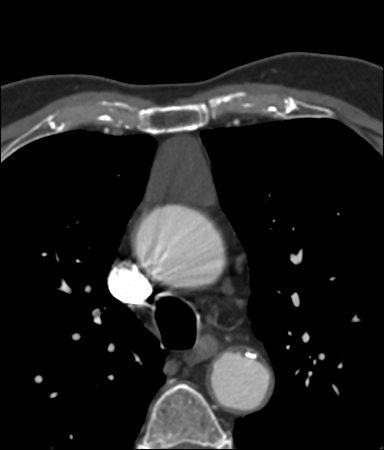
CT angiography of the chest, axial slice.
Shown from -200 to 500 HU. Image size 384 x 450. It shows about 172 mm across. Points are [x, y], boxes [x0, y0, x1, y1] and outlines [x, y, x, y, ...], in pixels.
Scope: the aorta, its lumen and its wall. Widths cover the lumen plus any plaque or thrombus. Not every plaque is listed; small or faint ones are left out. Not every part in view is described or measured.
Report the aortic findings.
Ascending aorta outline [165, 207, 180, 207, 197, 213, 221, 237, 225, 247, 224, 267, 209, 284, 201, 287, 174, 285, 155, 278, 141, 264, 137, 251, 138, 233, 143, 222, 152, 213]: borderline calibre; not dissected or narrowed, about 38 mm across.
Descending aorta outline [232, 344, 248, 344, 263, 351, 275, 371, 275, 386, 270, 397, 259, 408, 248, 413, 233, 413, 217, 405, 206, 386, 206, 370, 210, 360, 222, 348]: mild dilatation, about 31 mm across. Contrast-filled lumen: outline [225, 354, 239, 354, 242, 359, 256, 360, 267, 373, 263, 395, 252, 407, 226, 405, 218, 398, 213, 386, 213, 374, 215, 363], about 270 HU. Non-calcified plaque or thrombus: [244, 348], on the anterior side, about 50 HU. Calcified plaque: [249, 355], on the left anterior side.